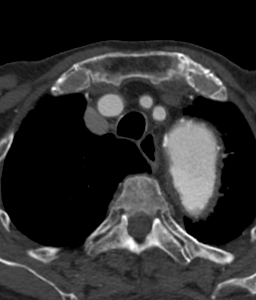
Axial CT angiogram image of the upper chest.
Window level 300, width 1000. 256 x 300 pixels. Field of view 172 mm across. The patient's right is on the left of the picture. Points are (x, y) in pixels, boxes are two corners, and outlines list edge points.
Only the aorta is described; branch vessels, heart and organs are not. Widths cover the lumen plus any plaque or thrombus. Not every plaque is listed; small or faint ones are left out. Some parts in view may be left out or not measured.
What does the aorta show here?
Aortic arch: outline (180, 119) (198, 119) (207, 123) (213, 128) (220, 142) (221, 183) (212, 207) (198, 217) (193, 217) (178, 207) (163, 179) (164, 156) (162, 152) (162, 140) (168, 128)
- finding: aneurysm
- size: short axis about 40 mm (oblique cut)
- patent lumen: (193, 159)
- non-calcified wall material: outline (163, 147) (168, 156) (168, 171) (172, 178) (173, 187) (178, 193) (181, 201) (180, 203) (184, 208) (183, 211) (176, 204) (174, 196) (167, 188) (163, 179), along the right posterior wall; outline (219, 150) (221, 183) (214, 204) (209, 210) (202, 213) (215, 187) (217, 174) (216, 161), along the left posterior wall
- calcified plaque: (166, 139), on the right anterior side